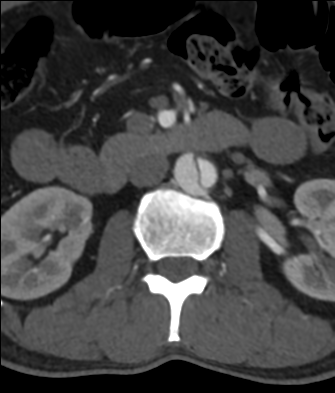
CT angiogram of the abdomen, axial slice.
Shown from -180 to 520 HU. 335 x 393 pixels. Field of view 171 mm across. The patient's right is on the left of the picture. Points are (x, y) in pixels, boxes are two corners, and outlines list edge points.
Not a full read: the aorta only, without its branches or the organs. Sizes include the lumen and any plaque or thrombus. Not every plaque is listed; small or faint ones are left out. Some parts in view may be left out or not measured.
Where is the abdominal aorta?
(174, 155)-(215, 197).
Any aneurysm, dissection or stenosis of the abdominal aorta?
Dissection.
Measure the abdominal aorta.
Short axis about 20 mm (oblique cut).
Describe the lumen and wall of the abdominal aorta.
True lumen: outline (199, 159) (209, 162) (215, 170) (215, 180) (206, 188) (203, 188) (200, 183), along the left wall. False lumen: (186, 174), along the right wall, about 280 HU.